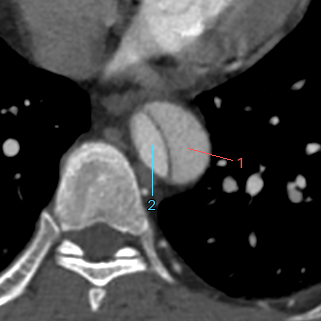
CT angiography of the chest, axial slice.
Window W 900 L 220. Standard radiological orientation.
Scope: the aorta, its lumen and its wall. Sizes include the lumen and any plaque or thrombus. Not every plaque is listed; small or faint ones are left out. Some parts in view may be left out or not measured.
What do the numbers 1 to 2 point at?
1. False lumen of the descending aorta.
2. True lumen of the descending aorta.
Dissection of the descending aorta.